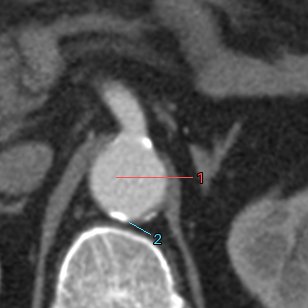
Transverse CT angiography image through the aorta.
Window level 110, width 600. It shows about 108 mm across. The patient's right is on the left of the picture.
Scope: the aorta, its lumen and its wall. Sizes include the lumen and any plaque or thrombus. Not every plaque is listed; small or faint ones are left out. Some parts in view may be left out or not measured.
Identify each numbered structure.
1. Contrast-filled lumen of the aorta.
2. Wall calcification in the aorta.
No aneurysm, dissection or stenosis here. Aortic wall calcification.